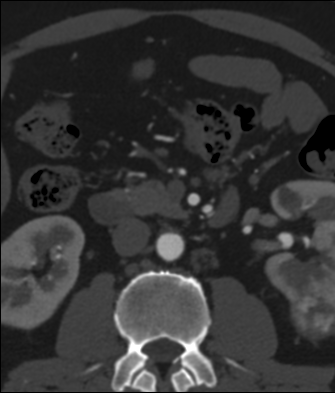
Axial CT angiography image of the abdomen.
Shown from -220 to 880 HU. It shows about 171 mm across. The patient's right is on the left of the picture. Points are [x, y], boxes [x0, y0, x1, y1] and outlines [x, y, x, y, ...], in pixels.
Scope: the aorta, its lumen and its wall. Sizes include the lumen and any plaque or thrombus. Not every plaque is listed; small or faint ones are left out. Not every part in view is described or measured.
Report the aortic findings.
Abdominal aorta [156, 232, 184, 260]: single lumen, without aneurysm or stenosis, about 15 mm across. Patent lumen: near 480 HU.